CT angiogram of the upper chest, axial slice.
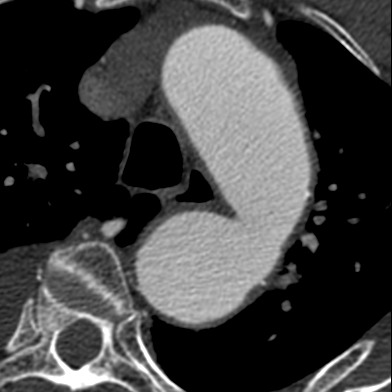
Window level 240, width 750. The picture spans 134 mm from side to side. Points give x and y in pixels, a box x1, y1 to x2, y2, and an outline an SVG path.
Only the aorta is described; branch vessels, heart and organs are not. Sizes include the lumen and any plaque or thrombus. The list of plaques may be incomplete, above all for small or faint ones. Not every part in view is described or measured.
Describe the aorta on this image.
Aortic arch x1=135 y1=26 x2=311 y2=323: partly aneurysmal, cut lengthwise, about 38 mm wide. Patent lumen: about 370 HU.